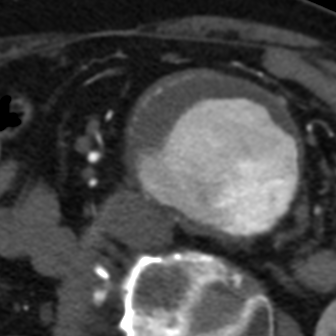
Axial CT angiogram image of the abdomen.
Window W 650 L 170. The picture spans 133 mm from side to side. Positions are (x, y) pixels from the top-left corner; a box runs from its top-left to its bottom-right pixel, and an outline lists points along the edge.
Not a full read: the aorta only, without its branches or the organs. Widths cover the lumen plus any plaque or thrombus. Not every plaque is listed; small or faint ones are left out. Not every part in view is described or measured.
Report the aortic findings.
Abdominal aorta (129, 76)-(302, 235): aneurysm, about 62 mm wide, cut at a slant. Patent lumen: (240, 160), about 280 HU. Non-calcified wall material: outline (193, 76) (234, 77) (261, 87) (269, 99) (273, 96) (297, 127) (302, 142) (302, 172) (298, 173) (294, 138) (269, 118) (263, 105) (247, 98) (203, 98) (178, 118) (158, 152) (140, 155) (140, 170) (135, 174) (129, 149) (135, 113) (158, 87), on the right anterior side; outline (153, 196) (163, 204) (182, 209) (188, 217) (199, 220) (201, 224) (212, 224) (224, 234) (205, 235) (195, 232) (159, 208) (152, 201), on the right posterior side.